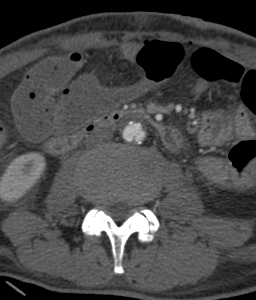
Axial CT angiogram image of the abdomen.
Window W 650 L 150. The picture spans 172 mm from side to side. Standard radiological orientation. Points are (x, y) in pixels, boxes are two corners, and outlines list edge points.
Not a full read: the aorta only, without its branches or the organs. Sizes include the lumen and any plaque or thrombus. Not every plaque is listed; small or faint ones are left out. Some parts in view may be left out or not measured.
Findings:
Abdominal aorta (120, 116)-(145, 144): not aneurysmal, dissected or narrowed, measuring 20 by 17 mm. Patent lumen: outline (134, 122) (141, 124) (145, 131) (145, 136) (142, 140) (132, 140) (128, 142) (122, 136) (123, 129) (127, 125) (132, 125). Non-calcified plaque or thrombus: outline (130, 116) (134, 116) (137, 121) (128, 120) (122, 129) (120, 127) (121, 122), along the right anterior wall, about 40 HU. Wall calcification: (131, 123), along the anterior wall.
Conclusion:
No aneurysm, dissection or stenosis here. Calcified plaque and non-calcified plaque or thrombus.